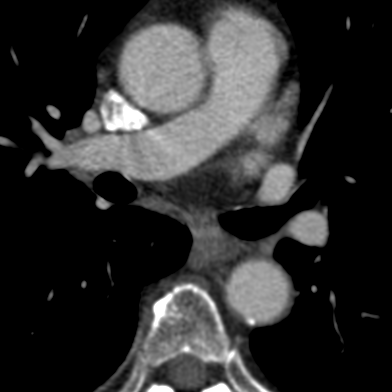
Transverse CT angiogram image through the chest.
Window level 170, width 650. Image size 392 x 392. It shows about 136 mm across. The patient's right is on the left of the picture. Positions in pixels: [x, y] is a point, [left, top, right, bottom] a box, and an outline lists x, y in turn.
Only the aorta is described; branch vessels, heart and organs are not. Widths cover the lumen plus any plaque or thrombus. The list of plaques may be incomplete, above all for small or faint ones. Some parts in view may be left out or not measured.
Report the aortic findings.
Ascending aorta [121, 26, 211, 112]: no aneurysm, dissection or stenosis, about 30 mm across.
Descending aorta [227, 258, 292, 324]: single lumen, without aneurysm or stenosis, measuring 24 by 23 mm. Lumen: [258, 290]. Calcified plaque: [251, 321], along the posterior wall.